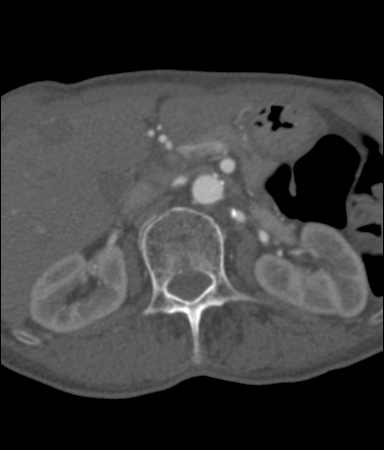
Axial CT angiogram image of the abdomen.
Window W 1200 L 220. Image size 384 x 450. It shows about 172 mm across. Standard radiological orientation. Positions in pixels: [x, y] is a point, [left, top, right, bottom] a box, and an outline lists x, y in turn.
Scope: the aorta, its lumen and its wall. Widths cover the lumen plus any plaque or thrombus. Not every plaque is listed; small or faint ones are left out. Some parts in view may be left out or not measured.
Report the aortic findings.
Abdominal aorta [192, 171, 228, 206]: not aneurysmal, dissected or narrowed, measuring 17 by 16 mm. Contrast-filled lumen: outline [201, 176, 215, 177, 220, 182, 221, 197, 209, 203, 203, 203, 195, 198, 194, 183]. Non-calcified wall material: outline [224, 180, 227, 180, 228, 184, 227, 195, 221, 203, 217, 203, 222, 197], on the left side, about 100 HU.